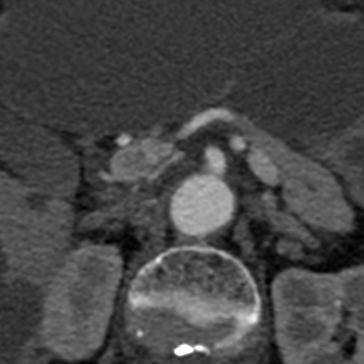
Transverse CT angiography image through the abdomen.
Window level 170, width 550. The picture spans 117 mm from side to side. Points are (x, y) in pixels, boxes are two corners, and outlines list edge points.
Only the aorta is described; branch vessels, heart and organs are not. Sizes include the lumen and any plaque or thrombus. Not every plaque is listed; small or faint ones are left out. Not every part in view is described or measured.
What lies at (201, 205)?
Patent lumen of the abdominal aorta.
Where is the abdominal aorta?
(170, 171)-(232, 241).
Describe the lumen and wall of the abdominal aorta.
Patent lumen: near 250 HU.
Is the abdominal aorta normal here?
Not aneurysmal, dissected or narrowed.
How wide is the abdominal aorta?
Diameter about 21 mm.